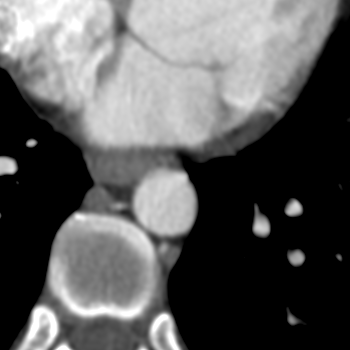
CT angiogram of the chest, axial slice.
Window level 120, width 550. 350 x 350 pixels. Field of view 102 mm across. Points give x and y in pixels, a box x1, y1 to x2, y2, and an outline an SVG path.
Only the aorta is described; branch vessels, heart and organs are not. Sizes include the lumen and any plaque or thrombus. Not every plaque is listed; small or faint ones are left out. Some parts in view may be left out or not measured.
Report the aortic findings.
Descending aorta: x1=135 y1=172 x2=194 y2=233
- finding: unremarkable
- size: diameter about 18 mm
- lumen: near 270 HU